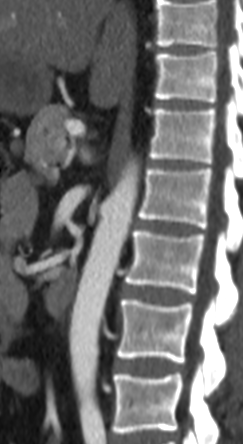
CT angiography of the abdomen, sagittal view.
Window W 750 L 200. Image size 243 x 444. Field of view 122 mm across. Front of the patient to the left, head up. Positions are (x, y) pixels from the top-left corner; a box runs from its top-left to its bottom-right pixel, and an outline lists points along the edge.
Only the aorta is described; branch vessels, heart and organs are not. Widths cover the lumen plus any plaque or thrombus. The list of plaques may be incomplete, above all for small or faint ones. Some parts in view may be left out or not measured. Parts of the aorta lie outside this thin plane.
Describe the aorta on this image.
Abdominal aorta outline (131, 164) (136, 165) (136, 191) (131, 223) (128, 225) (128, 231) (120, 247) (117, 264) (104, 299) (97, 332) (93, 398) (100, 416) (81, 416) (81, 402) (71, 362) (71, 315) (95, 231) (101, 218) (101, 204) (113, 193) (118, 182) (121, 181) (122, 173): normal, up to about 16 mm wide on this picture.